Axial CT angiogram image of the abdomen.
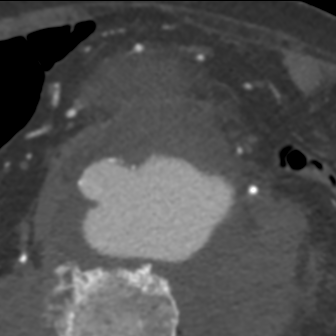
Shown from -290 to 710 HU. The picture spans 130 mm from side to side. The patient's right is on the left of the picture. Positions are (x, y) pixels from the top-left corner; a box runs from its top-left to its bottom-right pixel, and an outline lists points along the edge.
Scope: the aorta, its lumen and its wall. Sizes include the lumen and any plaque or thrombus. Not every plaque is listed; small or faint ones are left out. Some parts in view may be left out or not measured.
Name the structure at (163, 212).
Patent lumen of the abdominal aorta.
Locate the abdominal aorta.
(55, 102)-(238, 269).
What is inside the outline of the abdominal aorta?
Patent lumen: outline (153, 156) (182, 159) (208, 177) (219, 177) (232, 190) (226, 214) (202, 246) (184, 259) (102, 254) (92, 247) (83, 229) (86, 214) (99, 204) (85, 197) (86, 187) (78, 183) (79, 179) (93, 164) (100, 168) (125, 166) (128, 173) (139, 175) (139, 168), on the posterior side. Non-calcified wall material: (150, 131), along the anterior wall; outline (204, 247) (206, 251) (199, 254) (187, 268) (164, 269) (155, 263) (156, 260) (179, 262), on the left posterior side.
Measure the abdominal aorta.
71 x 64 mm.
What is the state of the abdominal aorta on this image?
Aneurysmal.